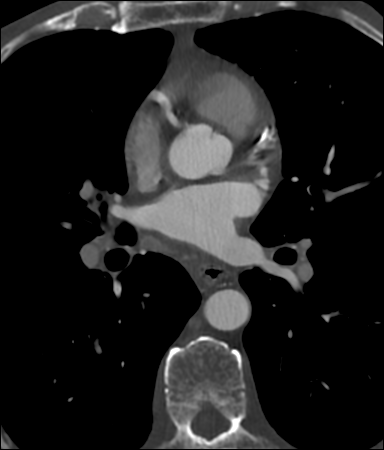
CT angiography of the chest, axial slice.
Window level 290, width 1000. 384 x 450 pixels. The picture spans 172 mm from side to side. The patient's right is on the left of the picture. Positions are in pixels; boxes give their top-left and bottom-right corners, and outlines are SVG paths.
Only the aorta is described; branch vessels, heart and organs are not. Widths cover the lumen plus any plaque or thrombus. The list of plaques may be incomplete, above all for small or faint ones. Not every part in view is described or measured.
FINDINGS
Descending thoracic aorta x1=207 y1=291 x2=246 y2=329: no aneurysm, dissection or stenosis, 18 x 17 mm.
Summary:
No aneurysm, dissection or stenosis here.